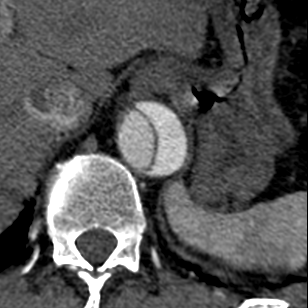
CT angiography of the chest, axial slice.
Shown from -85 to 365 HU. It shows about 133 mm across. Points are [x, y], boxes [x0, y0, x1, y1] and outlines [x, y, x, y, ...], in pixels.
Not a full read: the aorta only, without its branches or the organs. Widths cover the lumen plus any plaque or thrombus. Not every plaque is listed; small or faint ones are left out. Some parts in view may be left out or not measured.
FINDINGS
Descending aorta outline [139, 103, 155, 103, 166, 107, 180, 123, 186, 138, 186, 153, 181, 165, 170, 173, 150, 174, 144, 168, 135, 167, 123, 155, 119, 143, 120, 128, 125, 117]: dissection, with two lumens, 32 x 28 mm. True lumen: outline [130, 112, 138, 112, 145, 118, 150, 127, 147, 131, 152, 134, 152, 140, 149, 141, 152, 148, 147, 149, 152, 154, 147, 165, 141, 167, 135, 167, 123, 155, 119, 143, 119, 132, 122, 131, 122, 124], along the right wall, near 210 HU. False lumen: [171, 143], on the left side, near 250 HU.
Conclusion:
Dissection of the descending aorta.